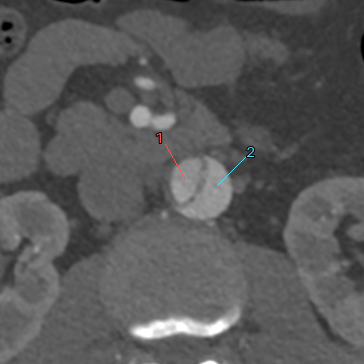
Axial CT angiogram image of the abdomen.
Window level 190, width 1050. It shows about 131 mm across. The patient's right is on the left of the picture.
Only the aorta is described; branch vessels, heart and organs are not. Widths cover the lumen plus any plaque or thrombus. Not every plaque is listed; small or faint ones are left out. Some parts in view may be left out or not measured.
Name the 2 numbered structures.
1. True lumen of the abdominal aorta.
2. False lumen of the abdominal aorta.
Dissection of the abdominal aorta.